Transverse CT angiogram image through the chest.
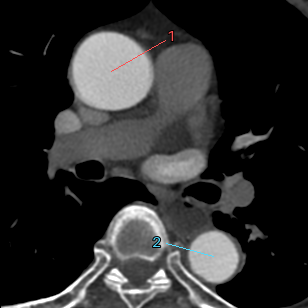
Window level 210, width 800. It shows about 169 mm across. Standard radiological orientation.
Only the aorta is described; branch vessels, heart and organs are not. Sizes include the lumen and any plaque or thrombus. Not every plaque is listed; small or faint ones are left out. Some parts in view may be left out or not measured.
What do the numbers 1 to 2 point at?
1. Lumen of the ascending aorta.
2. Lumen of the descending aorta.
Mild dilatation of the ascending aorta.